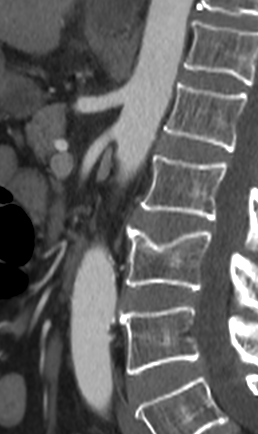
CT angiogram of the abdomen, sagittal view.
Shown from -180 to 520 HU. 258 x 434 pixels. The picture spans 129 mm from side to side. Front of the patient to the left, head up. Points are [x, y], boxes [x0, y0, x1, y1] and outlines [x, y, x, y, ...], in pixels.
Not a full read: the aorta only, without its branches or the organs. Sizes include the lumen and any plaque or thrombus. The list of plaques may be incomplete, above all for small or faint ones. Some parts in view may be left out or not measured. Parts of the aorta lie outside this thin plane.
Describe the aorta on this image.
Aorta from the descending thoracic part to the abdominal part outline [153, 0, 191, 1, 185, 16, 183, 43, 167, 103, 143, 158, 137, 167, 130, 172, 125, 172, 118, 154, 117, 139, 118, 125, 125, 106, 122, 101, 123, 93, 140, 63]: no aneurysm, dissection or stenosis, up to about 21 mm wide on this picture.
Abdominal aorta outline [91, 250, 109, 252, 113, 258, 111, 267, 114, 272, 113, 286, 116, 296, 113, 308, 114, 319, 106, 333, 110, 337, 108, 342, 110, 392, 106, 399, 87, 399, 84, 395, 77, 377, 73, 352, 74, 282, 85, 255]: not aneurysmal, dissected or narrowed, up to about 20 mm wide on this picture.